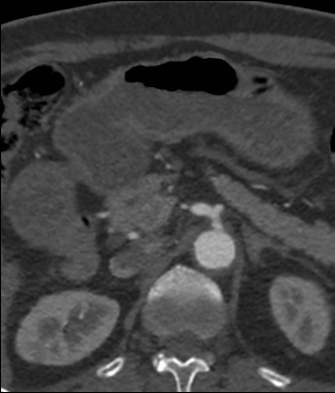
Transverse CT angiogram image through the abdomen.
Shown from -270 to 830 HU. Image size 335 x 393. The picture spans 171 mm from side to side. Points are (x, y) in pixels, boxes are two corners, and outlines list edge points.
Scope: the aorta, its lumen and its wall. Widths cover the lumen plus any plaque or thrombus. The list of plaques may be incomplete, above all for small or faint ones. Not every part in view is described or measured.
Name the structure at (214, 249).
Patent lumen of the abdominal aorta.
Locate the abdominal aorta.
(193, 229)-(237, 275).
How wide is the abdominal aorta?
About 23 mm across.
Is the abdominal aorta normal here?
Single lumen, without aneurysm or stenosis.
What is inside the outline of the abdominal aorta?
Patent lumen: (214, 249). Non-calcified wall material: (221, 271), along the posterior wall, near 70 HU.